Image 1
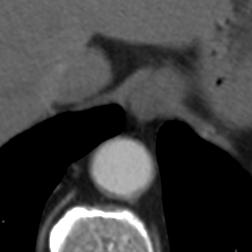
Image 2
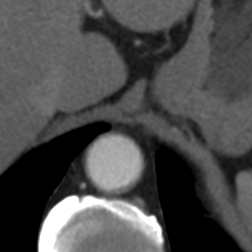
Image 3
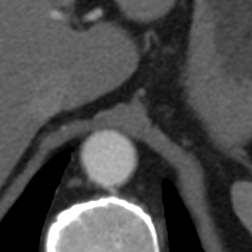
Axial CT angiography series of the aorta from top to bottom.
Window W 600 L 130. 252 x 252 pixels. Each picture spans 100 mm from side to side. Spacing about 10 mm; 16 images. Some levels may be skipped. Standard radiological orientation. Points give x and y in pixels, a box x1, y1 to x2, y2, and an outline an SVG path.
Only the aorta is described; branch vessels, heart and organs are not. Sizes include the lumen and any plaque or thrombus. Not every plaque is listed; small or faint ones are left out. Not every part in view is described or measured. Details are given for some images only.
Image 3. Aorta x1=83 y1=131 x2=133 y2=184: no aneurysm, dissection or stenosis, 22 x 20 mm.
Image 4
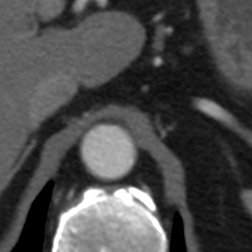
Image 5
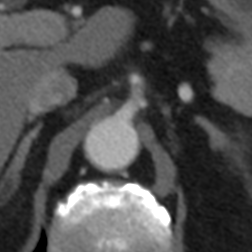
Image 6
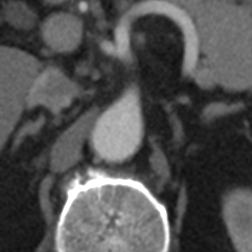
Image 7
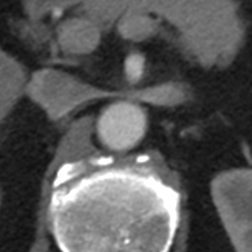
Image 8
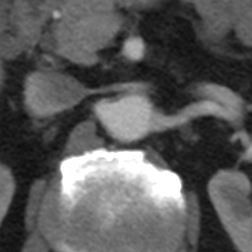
Image 6. Aorta x1=91 y1=104 x2=141 y2=160: single lumen, without aneurysm or stenosis, measuring 23 by 19 mm.
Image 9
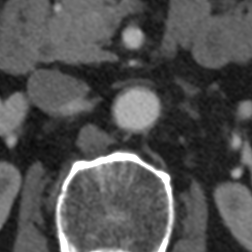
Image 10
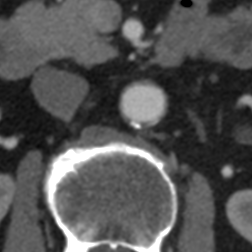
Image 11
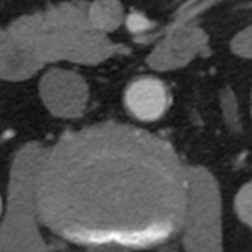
Image 9. Abdominal aorta x1=115 y1=89 x2=158 y2=128: not aneurysmal, dissected or narrowed, 18 x 16 mm.
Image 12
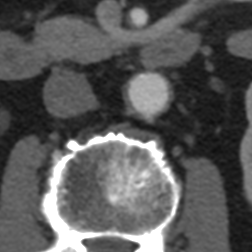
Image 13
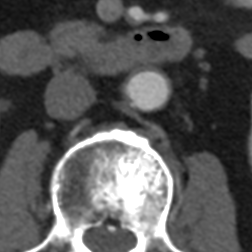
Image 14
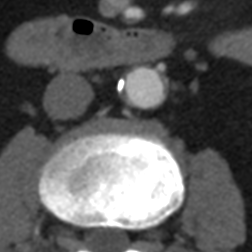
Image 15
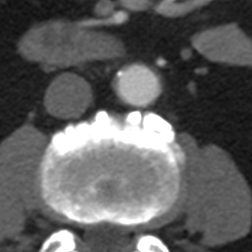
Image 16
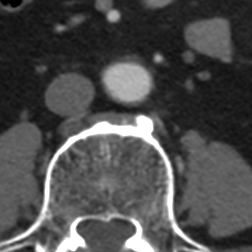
Image 15. Abdominal aorta x1=118 y1=65 x2=158 y2=105: not aneurysmal, dissected or narrowed, about 16 mm across. Calcified plaque: (x=120, y=73), on the right anterior side.
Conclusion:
No aneurysm, dissection or stenosis on these images. Atherosclerosis, with calcified plaque.